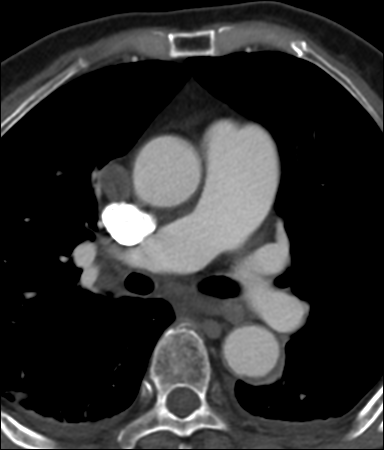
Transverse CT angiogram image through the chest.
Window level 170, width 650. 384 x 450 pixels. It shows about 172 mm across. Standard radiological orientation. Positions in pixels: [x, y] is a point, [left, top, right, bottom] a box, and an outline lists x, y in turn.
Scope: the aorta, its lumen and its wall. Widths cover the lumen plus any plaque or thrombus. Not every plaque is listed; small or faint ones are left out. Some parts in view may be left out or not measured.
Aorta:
Ascending aorta [134, 137, 200, 206]: not aneurysmal, dissected or narrowed, 33 x 30 mm.
Descending thoracic aorta [222, 326, 278, 380]: not aneurysmal, dissected or narrowed, 26 x 25 mm. Patent lumen: near 250 HU.
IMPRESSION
No aneurysm, dissection or stenosis here.